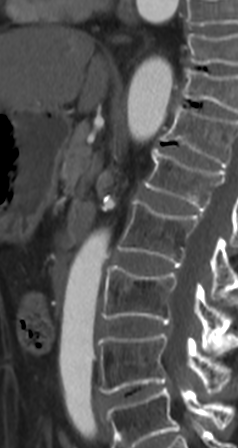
Sagittal CT angiography reformat of the abdominal aorta.
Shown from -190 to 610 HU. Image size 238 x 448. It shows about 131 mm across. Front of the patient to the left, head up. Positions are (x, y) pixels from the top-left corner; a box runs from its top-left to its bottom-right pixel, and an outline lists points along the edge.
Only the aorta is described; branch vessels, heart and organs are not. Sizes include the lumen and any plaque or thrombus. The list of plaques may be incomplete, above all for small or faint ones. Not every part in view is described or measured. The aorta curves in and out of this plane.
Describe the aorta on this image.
Descending thoracic aorta (137, 0)-(178, 21): no aneurysm, dissection or stenosis, only partly in this plane.
Aorta (128, 60)-(171, 138): no aneurysm, dissection or stenosis, up to about 22 mm wide on this picture.
Abdominal aorta (60, 232)-(107, 401): no aneurysm, dissection or stenosis, up to about 17 mm wide on this picture.